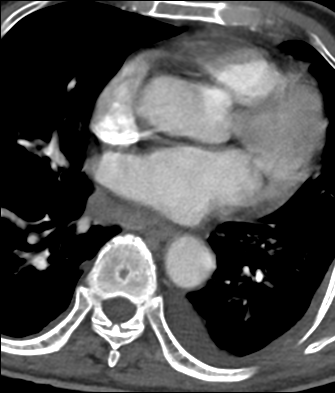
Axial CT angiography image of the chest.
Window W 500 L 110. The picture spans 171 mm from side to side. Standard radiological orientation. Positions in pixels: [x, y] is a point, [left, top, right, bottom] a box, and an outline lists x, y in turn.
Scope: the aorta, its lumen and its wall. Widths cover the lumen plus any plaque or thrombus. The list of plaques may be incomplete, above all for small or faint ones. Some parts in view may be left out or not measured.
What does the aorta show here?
Descending thoracic aorta: [165, 236, 213, 287]
- finding: not aneurysmal, dissected or narrowed
- size: about 25 mm across